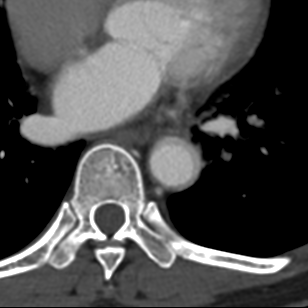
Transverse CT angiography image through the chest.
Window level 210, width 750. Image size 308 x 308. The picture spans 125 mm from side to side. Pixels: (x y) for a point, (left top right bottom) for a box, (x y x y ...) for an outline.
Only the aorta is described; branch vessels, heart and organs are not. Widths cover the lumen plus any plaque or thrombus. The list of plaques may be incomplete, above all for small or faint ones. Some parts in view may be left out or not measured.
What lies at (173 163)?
Contrast-filled lumen of the descending thoracic aorta.
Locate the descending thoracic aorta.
(151 138 198 185).
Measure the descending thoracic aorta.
Measuring 20 by 19 mm.
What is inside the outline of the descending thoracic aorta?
Contrast-filled lumen: near 340 HU.
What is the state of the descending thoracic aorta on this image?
Not aneurysmal, dissected or narrowed.